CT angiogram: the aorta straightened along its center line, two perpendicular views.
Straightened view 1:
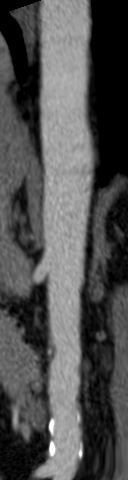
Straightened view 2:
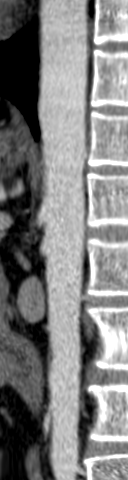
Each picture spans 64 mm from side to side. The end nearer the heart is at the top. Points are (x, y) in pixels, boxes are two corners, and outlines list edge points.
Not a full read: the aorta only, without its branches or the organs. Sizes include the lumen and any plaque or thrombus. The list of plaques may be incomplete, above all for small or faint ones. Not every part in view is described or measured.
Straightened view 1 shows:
Aorta from the descending thoracic part to the abdominal part (40, 0)-(91, 479): single lumen, without aneurysm or stenosis, greatest width here about 24 mm. Wall calcification: (51, 425); (52, 448); (80, 453).
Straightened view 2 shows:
Aorta from the descending thoracic part to the abdominal part (39, 0)-(86, 479): single lumen, without aneurysm or stenosis, up to about 22 mm wide on this picture. Non-calcified plaque or thrombus: (50, 356); (50, 439).
Impression:
No aneurysm, dissection or stenosis here. Atherosclerosis, with calcified and non-calcified wall material.